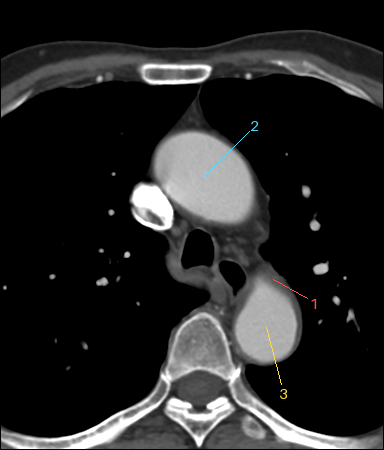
Axial CT angiogram image of the chest.
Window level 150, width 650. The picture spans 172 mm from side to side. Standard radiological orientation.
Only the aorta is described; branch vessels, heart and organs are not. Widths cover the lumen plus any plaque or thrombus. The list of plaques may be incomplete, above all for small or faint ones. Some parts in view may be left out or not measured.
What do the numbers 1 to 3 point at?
1. Non-calcified wall material in the descending thoracic aorta.
2. Patent lumen of the ascending aorta.
3. Patent lumen of the descending thoracic aorta.
Borderline calibre of the ascending aorta. Atherosclerosis, with non-calcified plaque or thrombus.